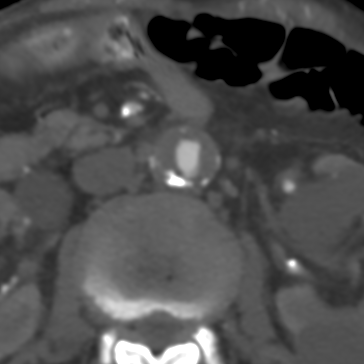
Axial CT angiogram image of the abdomen.
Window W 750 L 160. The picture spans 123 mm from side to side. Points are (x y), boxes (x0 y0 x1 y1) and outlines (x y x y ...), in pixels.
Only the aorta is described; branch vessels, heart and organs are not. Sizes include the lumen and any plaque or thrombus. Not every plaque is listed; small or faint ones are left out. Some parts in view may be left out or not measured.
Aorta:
Abdominal aorta outline (177 126 200 128 215 143 219 166 204 185 169 187 150 166 150 154 158 141): narrowed lumen (stenosis), measuring 23 by 21 mm. Lumen: (187 156), taking 20% of the vessel's area, about 310 HU. Non-calcified wall material: outline (177 126 200 128 215 143 215 148 209 152 217 166 213 176 204 175 199 181 191 178 198 164 200 145 196 141 182 141 177 146 176 169 158 166 158 141), on the anterior side, about 60 HU. Wall calcification: (177 181), along the right posterior wall.
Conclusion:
Stenosis of the abdominal aorta. Calcified plaque.